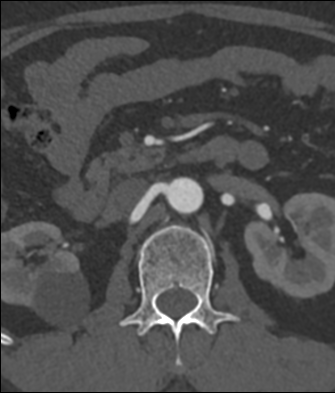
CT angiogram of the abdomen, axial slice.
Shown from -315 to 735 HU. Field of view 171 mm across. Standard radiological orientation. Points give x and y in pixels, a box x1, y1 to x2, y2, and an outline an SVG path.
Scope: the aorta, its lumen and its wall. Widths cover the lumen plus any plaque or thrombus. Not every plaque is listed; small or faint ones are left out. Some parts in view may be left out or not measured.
Findings:
Abdominal aorta x1=162 y1=178 x2=202 y2=213: single lumen, without aneurysm or stenosis, 21 x 18 mm.
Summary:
No aneurysm, dissection or stenosis here.